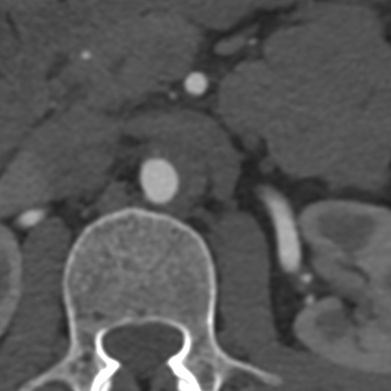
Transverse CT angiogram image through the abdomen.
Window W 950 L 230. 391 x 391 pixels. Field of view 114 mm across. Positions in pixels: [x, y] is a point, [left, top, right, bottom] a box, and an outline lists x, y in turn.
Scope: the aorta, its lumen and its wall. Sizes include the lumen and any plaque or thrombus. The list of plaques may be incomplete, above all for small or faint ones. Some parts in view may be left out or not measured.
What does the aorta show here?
Abdominal aorta [141, 144, 207, 210]: dissection, diameter about 20 mm. True lumen: [159, 180], along the right wall, about 390 HU. Non-calcified plaque or thrombus: outline [167, 144, 193, 149, 207, 170, 202, 196, 181, 210, 164, 207, 178, 191, 176, 168, 167, 159, 151, 155], along the left wall.